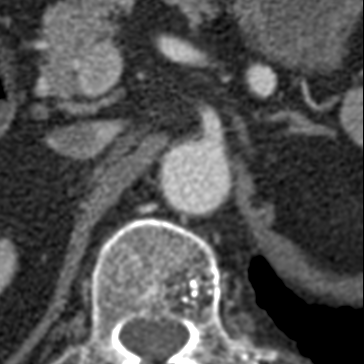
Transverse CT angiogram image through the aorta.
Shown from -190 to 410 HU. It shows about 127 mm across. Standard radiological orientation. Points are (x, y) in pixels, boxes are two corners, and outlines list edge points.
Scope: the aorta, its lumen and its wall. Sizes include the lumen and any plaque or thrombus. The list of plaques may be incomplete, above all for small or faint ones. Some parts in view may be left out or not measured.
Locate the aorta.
(161, 134)-(229, 214).
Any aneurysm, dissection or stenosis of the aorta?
Single lumen, without aneurysm or stenosis.
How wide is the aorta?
Diameter about 27 mm.
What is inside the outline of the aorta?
Lumen: about 240 HU.